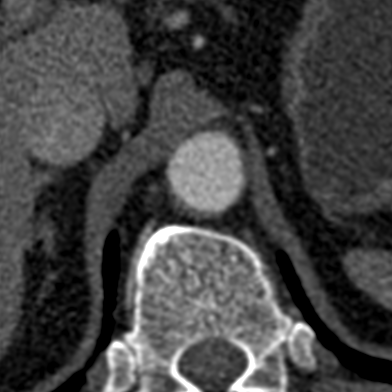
CT angiography of the aorta, axial slice.
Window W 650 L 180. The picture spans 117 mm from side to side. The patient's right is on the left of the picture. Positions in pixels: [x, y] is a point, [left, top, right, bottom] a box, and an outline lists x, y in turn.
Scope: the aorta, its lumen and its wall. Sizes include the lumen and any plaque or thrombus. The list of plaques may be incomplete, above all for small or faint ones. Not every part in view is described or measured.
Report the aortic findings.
[{"segment": "aorta", "location": "[167, 133, 240, 213]", "finding": "no aneurysm, dissection or stenosis", "size": "about 23 mm across", "patent lumen": "near 250 HU"}]